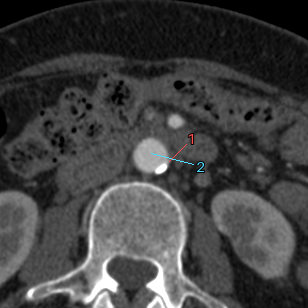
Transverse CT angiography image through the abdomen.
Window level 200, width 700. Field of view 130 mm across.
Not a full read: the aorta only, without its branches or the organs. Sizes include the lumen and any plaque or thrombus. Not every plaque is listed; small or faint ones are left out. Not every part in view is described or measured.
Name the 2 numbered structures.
1. Wall calcification in the abdominal aorta.
2. Patent lumen of the abdominal aorta.
No aneurysm, dissection or stenosis here. Atherosclerosis, with aortic wall calcification.